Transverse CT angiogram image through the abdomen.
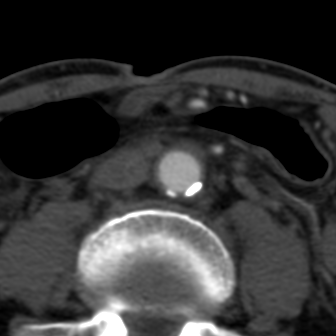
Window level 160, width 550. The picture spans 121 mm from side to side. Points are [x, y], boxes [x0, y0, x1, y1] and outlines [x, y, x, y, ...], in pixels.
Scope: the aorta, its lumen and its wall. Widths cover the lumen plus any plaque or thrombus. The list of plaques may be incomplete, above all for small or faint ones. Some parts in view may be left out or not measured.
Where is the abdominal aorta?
[154, 148, 203, 197].
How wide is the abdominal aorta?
19 x 18 mm.
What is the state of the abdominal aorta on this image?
Single lumen, without aneurysm or stenosis.
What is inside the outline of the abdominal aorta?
Contrast-filled lumen: outline [169, 152, 189, 153, 199, 165, 200, 177, 182, 194, 174, 189, 166, 191, 158, 176, 160, 161], near 240 HU. Wall calcification: [171, 193], on the posterior side; [196, 187], along the left posterior wall.